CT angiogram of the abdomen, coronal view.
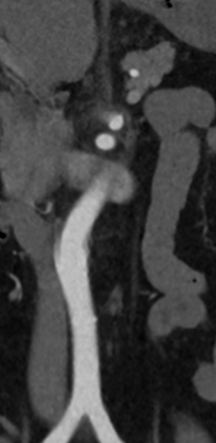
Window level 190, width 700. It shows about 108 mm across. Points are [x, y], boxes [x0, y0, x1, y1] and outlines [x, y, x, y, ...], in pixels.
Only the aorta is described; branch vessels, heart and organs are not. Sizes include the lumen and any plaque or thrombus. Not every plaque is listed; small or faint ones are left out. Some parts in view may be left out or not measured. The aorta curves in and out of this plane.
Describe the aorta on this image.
Abdominal aorta outline [94, 187, 100, 187, 104, 197, 100, 201, 84, 240, 87, 254, 85, 266, 89, 303, 95, 319, 99, 396, 101, 406, 107, 415, 65, 415, 73, 398, 74, 334, 69, 304, 55, 264, 55, 254, 71, 212, 85, 194]: unremarkable, up to about 15 mm wide on this picture.